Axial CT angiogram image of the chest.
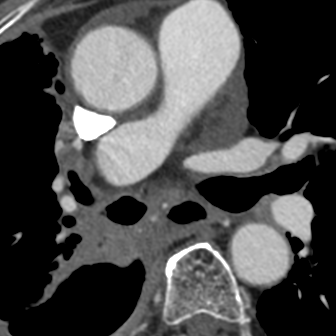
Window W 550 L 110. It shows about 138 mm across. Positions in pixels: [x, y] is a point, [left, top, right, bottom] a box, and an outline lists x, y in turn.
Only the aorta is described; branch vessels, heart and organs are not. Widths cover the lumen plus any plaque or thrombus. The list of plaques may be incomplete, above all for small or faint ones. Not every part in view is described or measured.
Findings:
Proximal ascending aorta [71, 26, 156, 112]: slightly wide (borderline), with no dissection or stenosis, measuring 36 by 35 mm.
Descending aorta [229, 224, 289, 283]: not aneurysmal, dissected or narrowed, diameter about 25 mm.
Summary:
Borderline calibre of the proximal ascending aorta.